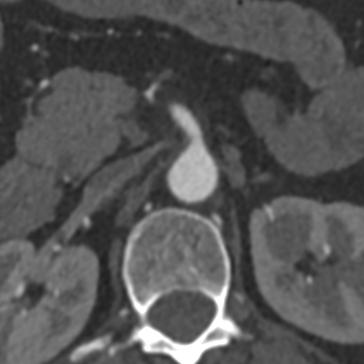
Transverse CT angiogram image through the abdomen.
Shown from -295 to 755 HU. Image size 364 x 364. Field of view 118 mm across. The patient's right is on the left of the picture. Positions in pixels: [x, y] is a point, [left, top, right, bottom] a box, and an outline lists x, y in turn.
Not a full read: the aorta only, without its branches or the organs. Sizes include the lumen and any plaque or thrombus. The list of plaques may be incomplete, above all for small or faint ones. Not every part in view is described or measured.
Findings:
Abdominal aorta [169, 142, 215, 201]: normal, short axis about 15 mm (oblique cut). Lumen: near 460 HU.
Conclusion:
Normal aorta here.